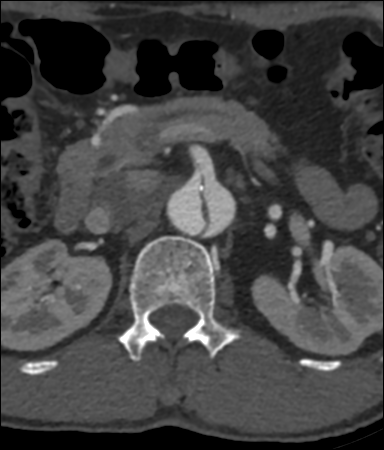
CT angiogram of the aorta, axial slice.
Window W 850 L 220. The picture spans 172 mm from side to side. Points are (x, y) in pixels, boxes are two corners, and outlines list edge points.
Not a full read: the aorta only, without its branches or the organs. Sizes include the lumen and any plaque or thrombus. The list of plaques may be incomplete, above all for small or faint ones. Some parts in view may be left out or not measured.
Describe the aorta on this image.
Aorta (168, 176)-(234, 236): dissection, measuring 29 by 26 mm. True lumen: (188, 202), on the right side, near 360 HU. False lumen: (220, 206), on the left side, about 340 HU. Wall calcification: (201, 188), along the anterior wall.